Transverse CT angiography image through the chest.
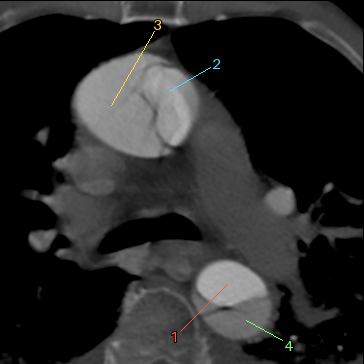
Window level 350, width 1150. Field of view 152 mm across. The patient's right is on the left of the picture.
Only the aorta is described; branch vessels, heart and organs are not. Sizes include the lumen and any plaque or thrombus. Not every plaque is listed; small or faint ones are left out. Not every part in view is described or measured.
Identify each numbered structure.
1. True lumen of the descending thoracic aorta.
2. True lumen of the ascending aorta.
3. False lumen of the ascending aorta.
4. False lumen of the descending thoracic aorta.
Dissection of the ascending aorta and descending thoracic aorta. Stanford type A dissection, since it involves the ascending aorta.